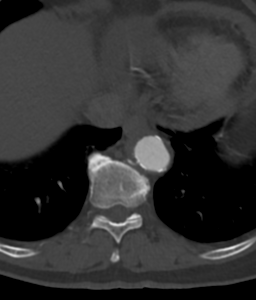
CT angiography of the chest, axial slice.
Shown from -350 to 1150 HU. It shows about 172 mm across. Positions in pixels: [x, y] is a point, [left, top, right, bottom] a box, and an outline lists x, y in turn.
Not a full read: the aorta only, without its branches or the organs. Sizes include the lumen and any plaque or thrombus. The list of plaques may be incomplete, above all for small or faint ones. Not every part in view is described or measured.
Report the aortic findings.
Descending aorta [127, 129, 172, 171]: single lumen, without aneurysm or stenosis, short axis about 25 mm (oblique cut). Contrast-filled lumen: outline [148, 136, 153, 136, 161, 141, 169, 156, 167, 164, 159, 166, 155, 170, 149, 169, 142, 163, 137, 156, 138, 152, 135, 150, 137, 143]. Non-calcified wall material: outline [136, 129, 148, 129, 151, 131, 151, 135, 144, 136, 136, 143, 134, 148, 131, 148, 128, 152, 128, 137], on the right anterior side; outline [164, 142, 166, 142, 172, 149, 171, 158, 163, 143], on the left side. Wall calcification: [158, 138], along the left anterior wall; [160, 169], on the left posterior side.